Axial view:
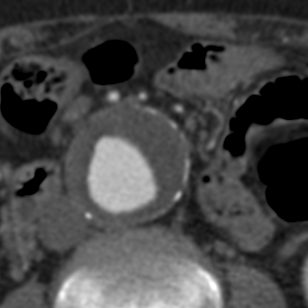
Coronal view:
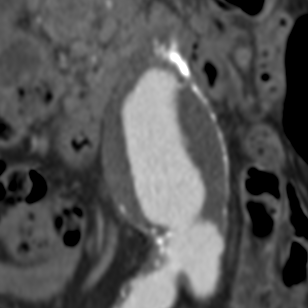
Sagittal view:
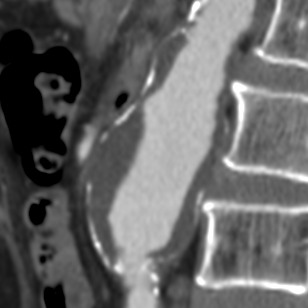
CT angiography close-ups of the aorta: axial, coronal and sagittal.
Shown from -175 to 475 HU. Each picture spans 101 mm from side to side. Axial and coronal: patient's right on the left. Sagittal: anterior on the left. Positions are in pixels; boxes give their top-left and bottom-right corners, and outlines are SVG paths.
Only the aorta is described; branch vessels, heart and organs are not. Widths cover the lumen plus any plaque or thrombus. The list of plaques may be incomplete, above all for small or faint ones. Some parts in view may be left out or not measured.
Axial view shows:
Abdominal aorta x1=69 y1=107 x2=187 y2=223: aneurysmal dilatation, about 39 mm across. Contrast-filled lumen: outline M102 138L121 140L140 155L154 185L152 197L146 202L131 209L111 211L94 199L88 177L96 146Z, on the right posterior side, near 290 HU. Non-calcified wall material: (x=155, y=142), about 20 HU.
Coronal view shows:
Abdominal aorta x1=104 y1=43 x2=228 y2=270: aneurysm, greatest width here about 38 mm. Contrast-filled lumen: (x=167, y=184). Non-calcified wall material: (x=120, y=163); (x=197, y=134). Calcified plaque: (x=184, y=69).
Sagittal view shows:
Abdominal aorta x1=187 y1=0 x2=265 y2=35: no aneurysm, dissection or stenosis, cut off-center by this plane. Contrast-filled lumen: (x=224, y=17). Non-calcified wall material: (x=258, y=8). Calcified plaque: (x=195, y=6).
Abdominal aorta outline M187 23L188 32L236 36L225 137L210 152L186 248L169 259L156 295H126L90 240L84 167L137 100L162 50L154 44Z: aneurysm, greatest width here about 36 mm. Contrast-filled lumen: (x=169, y=152). Non-calcified wall material: (x=112, y=162); (x=183, y=227).
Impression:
Aneurysm of the abdominal aorta. Calcified and non-calcified wall material.